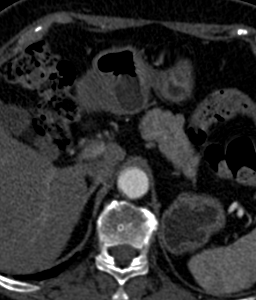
Axial CT angiography image of the aorta.
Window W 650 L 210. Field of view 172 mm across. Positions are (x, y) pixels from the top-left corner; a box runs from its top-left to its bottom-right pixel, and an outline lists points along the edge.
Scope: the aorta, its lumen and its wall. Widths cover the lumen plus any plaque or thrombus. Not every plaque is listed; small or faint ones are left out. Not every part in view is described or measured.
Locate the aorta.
(118, 167)-(148, 197).
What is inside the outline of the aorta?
Contrast-filled lumen: near 320 HU.
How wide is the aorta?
21 x 20 mm.
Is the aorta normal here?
Not aneurysmal, dissected or narrowed.